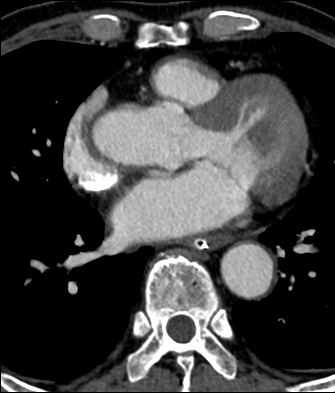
Transverse CT angiogram image through the chest.
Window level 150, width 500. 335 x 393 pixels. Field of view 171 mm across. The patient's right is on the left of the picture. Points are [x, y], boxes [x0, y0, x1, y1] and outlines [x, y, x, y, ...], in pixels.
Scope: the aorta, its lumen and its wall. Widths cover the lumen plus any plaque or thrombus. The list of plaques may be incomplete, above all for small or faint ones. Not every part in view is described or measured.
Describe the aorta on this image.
[{"segment": "descending aorta", "location": "[220, 241, 278, 299]", "finding": "no aneurysm, dissection or stenosis", "size": "diameter about 30 mm", "patent lumen": "outline [240, 245, 258, 246, 266, 253, 271, 262, 271, 277, 266, 289, 253, 296, 241, 295, 232, 290, 224, 278, 224, 257, 230, 250], about 250 HU", "non-calcified wall material": "outline [253, 241, 266, 245, 274, 253, 278, 262, 277, 282, 266, 295, 257, 299, 255, 296, 264, 292, 270, 283, 272, 262, 266, 252, 258, 245, 252, 244], on the left side, near 30 HU"}]